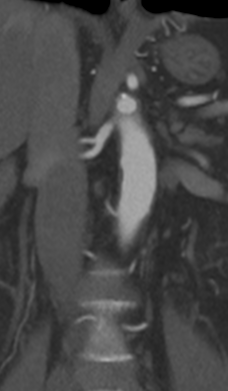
CT angiogram of the abdomen, coronal view.
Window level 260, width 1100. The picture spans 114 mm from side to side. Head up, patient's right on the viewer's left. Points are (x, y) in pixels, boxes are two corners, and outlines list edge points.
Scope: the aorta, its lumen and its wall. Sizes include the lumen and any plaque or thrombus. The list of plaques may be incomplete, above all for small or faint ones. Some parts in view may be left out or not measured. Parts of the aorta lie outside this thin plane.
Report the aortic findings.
Abdominal aorta (117, 123)-(153, 232): not aneurysmal, dissected or narrowed, up to about 16 mm wide on this picture. Non-calcified plaque or thrombus: (122, 177), about 110 HU.